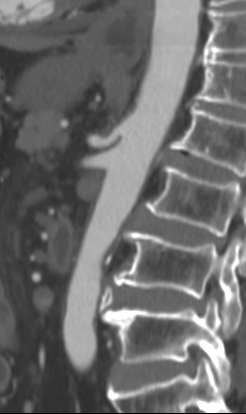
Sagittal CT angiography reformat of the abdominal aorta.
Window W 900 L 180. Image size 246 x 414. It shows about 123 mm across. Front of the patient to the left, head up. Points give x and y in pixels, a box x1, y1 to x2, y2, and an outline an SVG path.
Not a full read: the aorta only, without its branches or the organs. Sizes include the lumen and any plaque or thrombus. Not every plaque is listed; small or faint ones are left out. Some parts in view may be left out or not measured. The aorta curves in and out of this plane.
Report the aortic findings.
Aorta from the descending thoracic part to the abdominal part: outline M155 0H200L195 52L172 120L129 213L109 244L113 247L110 263L99 280L94 353L87 366H76L66 348L62 312L106 178L110 149L121 140L117 129L135 111L141 95L153 45Z
- finding: not aneurysmal, dissected or narrowed
- size: up to about 22 mm wide on this picture
- non-calcified plaque or thrombus: (x=102, y=266); (x=109, y=252)